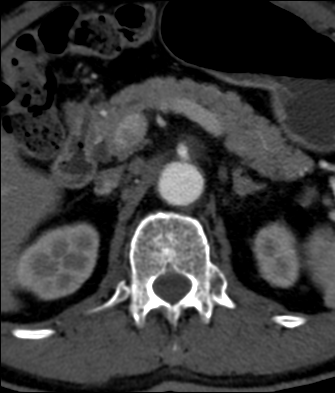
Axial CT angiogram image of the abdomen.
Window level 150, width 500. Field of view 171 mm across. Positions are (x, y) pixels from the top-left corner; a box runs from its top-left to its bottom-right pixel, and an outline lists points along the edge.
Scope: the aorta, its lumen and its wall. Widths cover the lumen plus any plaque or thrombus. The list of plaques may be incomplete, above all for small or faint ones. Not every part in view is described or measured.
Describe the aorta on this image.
Abdominal aorta: (160, 162)-(202, 203)
- finding: no aneurysm, dissection or stenosis
- size: measuring 22 by 22 mm
- contrast-filled lumen: about 260 HU